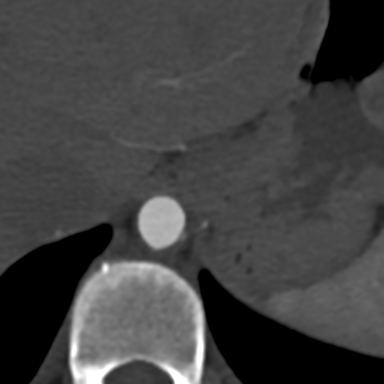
Axial CT angiography image of the aorta.
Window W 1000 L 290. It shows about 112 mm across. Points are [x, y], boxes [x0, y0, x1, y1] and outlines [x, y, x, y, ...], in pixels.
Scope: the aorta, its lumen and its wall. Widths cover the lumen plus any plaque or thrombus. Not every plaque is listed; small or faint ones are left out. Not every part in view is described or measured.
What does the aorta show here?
Aorta [141, 199, 181, 244]: no aneurysm, dissection or stenosis, measuring 14 by 12 mm. Contrast-filled lumen: near 470 HU.